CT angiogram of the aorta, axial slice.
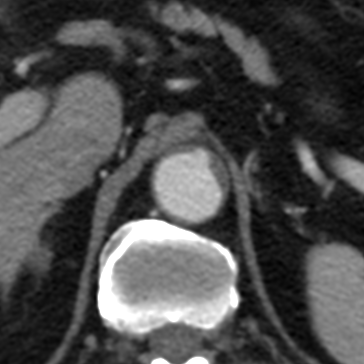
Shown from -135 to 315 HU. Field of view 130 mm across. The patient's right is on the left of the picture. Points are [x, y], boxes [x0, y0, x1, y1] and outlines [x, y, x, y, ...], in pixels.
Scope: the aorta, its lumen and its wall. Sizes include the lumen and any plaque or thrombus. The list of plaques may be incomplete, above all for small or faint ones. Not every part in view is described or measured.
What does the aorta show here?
Aorta outline [195, 150, 204, 150, 208, 154, 221, 200, 212, 215, 198, 221, 187, 221, 168, 213, 160, 205, 155, 191, 155, 171, 164, 158]: single lumen, without aneurysm or stenosis, measuring 26 by 23 mm.